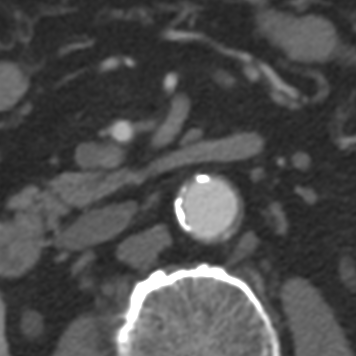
Axial CT angiography image of the abdomen.
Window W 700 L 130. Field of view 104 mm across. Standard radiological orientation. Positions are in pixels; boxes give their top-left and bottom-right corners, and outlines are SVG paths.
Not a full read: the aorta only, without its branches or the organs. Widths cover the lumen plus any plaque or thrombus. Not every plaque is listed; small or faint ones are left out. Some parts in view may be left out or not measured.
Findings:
Abdominal aorta x1=174 y1=175 x2=242 y2=239: not aneurysmal, dissected or narrowed, diameter about 20 mm. Contrast-filled lumen: outline M214 180L231 192L236 210L224 229L212 236H200L186 222V189Z, about 270 HU. Non-calcified plaque or thrombus: outline M238 209L242 210V232L228 239H215L214 235L230 224Z, on the left posterior side. Calcified plaque: (x=180, y=215), on the right side; (x=202, y=178), on the anterior side.
Impression:
No aneurysm, dissection or stenosis here. Atherosclerosis, with calcified plaque and non-calcified plaque or thrombus.